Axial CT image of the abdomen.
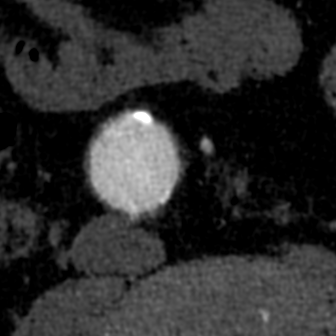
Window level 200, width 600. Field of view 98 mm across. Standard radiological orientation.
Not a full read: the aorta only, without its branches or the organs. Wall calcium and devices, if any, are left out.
In view: abdominal aorta.
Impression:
This is an arterial-phase CT angiogram. Attenuation in the aorta is near 310 HU. No aneurysm or dissection.